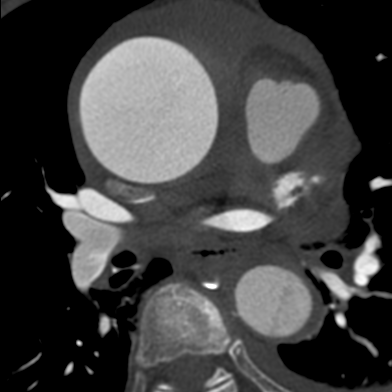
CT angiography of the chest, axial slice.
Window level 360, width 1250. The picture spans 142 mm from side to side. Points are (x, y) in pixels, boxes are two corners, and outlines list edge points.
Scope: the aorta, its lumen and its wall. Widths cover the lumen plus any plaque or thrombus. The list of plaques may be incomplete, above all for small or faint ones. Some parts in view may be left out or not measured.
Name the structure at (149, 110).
Lumen of the proximal ascending aorta.
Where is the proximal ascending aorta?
(76, 36)-(217, 183).
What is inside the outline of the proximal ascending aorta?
Lumen: near 600 HU.
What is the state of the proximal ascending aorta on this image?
Aneurysmal.
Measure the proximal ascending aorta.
Measuring 54 by 51 mm.
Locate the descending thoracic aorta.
(233, 265)-(312, 338).
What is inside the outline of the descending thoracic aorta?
Lumen: about 470 HU.
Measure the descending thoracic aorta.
About 28 mm across.
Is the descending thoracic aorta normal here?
Not aneurysmal, dissected or narrowed.